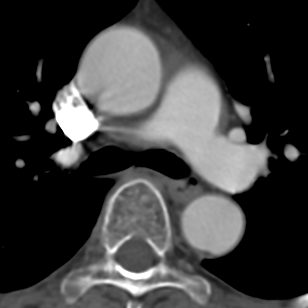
Axial CT angiogram image of the chest.
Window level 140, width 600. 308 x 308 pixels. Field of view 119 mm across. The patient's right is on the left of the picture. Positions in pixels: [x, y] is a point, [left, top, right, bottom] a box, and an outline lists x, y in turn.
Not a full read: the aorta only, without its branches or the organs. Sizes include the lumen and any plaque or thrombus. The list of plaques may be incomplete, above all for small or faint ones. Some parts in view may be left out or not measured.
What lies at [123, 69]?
Contrast-filled lumen of the ascending aorta.
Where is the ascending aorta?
[82, 28, 161, 114].
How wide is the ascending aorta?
About 32 mm across.
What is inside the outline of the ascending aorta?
Contrast-filled lumen: about 240 HU.
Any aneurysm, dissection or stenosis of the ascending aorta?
Single lumen, without aneurysm or stenosis.
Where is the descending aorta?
[183, 196, 241, 253].
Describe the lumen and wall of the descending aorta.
Contrast-filled lumen: about 230 HU.
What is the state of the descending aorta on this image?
Not aneurysmal, dissected or narrowed.
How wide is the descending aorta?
Diameter about 23 mm.